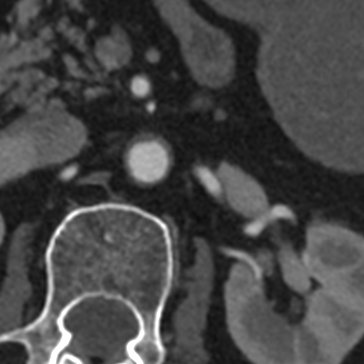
CT angiography of the abdomen, axial slice.
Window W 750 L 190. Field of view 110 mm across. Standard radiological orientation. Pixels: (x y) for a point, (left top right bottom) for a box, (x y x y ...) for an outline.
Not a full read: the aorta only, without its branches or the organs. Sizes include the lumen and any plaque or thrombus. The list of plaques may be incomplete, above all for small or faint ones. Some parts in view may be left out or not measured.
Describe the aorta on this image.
[{"segment": "abdominal aorta", "location": "(124 133 174 185)", "finding": "no aneurysm, dissection or stenosis", "size": "measuring 16 by 15 mm", "lumen": "(148 161)", "non-calcified wall material": "(143 137), along the anterior wall, near 40 HU"}]